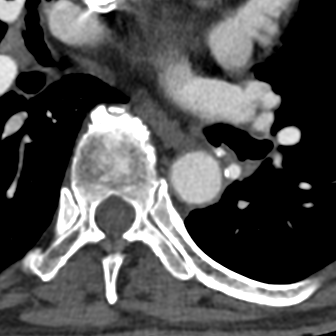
Axial CT angiography image of the chest.
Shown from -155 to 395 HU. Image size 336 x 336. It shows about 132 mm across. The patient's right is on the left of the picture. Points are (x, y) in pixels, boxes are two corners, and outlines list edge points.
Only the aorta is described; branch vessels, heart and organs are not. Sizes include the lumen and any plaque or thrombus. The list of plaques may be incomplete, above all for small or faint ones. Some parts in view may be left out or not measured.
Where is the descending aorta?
(173, 154)-(220, 202).
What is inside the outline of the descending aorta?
Lumen: about 260 HU.
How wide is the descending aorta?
Diameter about 19 mm.
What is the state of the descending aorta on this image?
No aneurysm, dissection or stenosis.